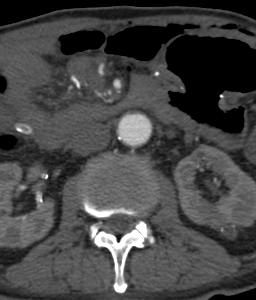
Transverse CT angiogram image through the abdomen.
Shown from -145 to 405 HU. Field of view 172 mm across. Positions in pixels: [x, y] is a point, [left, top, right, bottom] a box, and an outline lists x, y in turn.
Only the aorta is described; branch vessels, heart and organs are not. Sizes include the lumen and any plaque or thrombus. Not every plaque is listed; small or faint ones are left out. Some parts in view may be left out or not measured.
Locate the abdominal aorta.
[116, 111, 151, 146].
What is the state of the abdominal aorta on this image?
Not aneurysmal, dissected or narrowed.
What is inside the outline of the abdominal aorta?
Contrast-filled lumen: near 260 HU. Wall calcification: [119, 137], on the right posterior side.
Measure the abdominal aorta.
24 x 24 mm.